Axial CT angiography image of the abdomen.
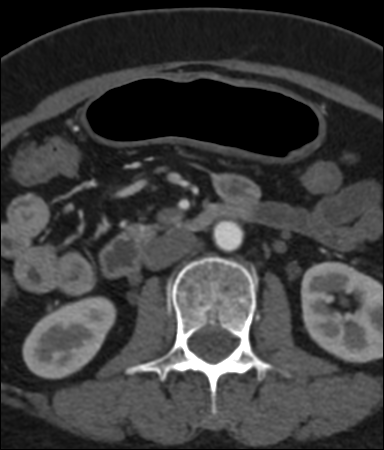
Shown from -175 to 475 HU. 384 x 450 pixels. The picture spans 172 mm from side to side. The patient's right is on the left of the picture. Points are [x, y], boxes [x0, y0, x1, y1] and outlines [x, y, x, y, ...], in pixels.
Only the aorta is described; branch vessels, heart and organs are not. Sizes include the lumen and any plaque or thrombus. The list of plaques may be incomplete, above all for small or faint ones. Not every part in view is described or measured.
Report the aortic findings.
Abdominal aorta [215, 222, 240, 249]: unremarkable, diameter about 12 mm. Contrast-filled lumen: about 310 HU.